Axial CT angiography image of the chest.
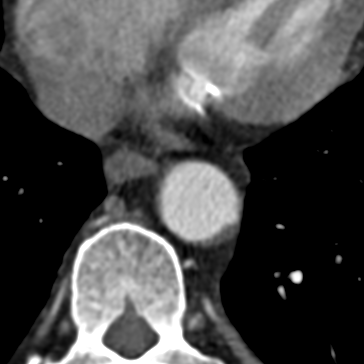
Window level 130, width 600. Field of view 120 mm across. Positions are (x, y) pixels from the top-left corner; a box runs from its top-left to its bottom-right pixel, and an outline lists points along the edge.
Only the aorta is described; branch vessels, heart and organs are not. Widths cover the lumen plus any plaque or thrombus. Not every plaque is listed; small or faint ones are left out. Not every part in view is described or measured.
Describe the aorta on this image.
Descending thoracic aorta: (162, 164)-(236, 244)
- finding: no aneurysm, dissection or stenosis
- size: 28 x 24 mm
- non-calcified wall material: outline (225, 225) (231, 225) (232, 232) (216, 244) (207, 244) (206, 239), on the left posterior side